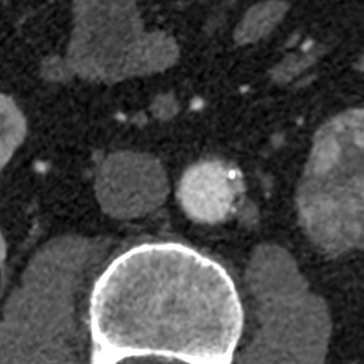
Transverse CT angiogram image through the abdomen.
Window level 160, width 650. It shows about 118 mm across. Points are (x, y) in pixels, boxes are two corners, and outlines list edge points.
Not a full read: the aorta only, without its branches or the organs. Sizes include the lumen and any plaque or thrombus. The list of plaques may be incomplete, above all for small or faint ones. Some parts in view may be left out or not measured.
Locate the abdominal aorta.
(176, 155)-(245, 226).
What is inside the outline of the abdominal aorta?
Contrast-filled lumen: (205, 193). Non-calcified plaque or thrombus: outline (197, 155) (222, 155) (229, 157) (231, 164) (228, 168) (218, 162) (190, 166) (189, 161), on the anterior side; (238, 200), on the left side. Wall calcification: (231, 174), along the left anterior wall.
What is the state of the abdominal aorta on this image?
No aneurysm, dissection or stenosis.
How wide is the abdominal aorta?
Diameter about 23 mm.